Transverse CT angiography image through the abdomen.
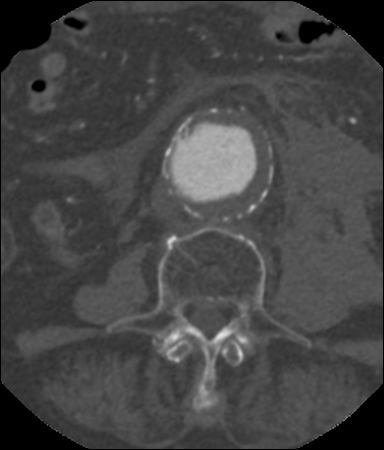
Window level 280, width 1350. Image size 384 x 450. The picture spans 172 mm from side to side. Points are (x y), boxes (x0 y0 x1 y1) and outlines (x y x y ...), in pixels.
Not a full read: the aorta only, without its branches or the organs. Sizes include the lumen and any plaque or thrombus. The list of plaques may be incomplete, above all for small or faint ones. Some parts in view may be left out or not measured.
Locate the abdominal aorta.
Outline (213 107 233 108 250 116 264 130 272 147 272 174 263 197 240 218 222 219 210 215 205 219 196 219 182 208 174 189 165 182 165 152 171 135 184 119 197 111).
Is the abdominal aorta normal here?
Aneurysm.
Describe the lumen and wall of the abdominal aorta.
Patent lumen: outline (204 122 246 129 254 146 255 170 242 191 213 200 193 201 177 192 170 173 170 157 177 142 192 132 196 125), about 480 HU. Non-calcified wall material: outline (216 107 224 116 233 108 254 119 269 138 273 154 273 167 263 170 267 186 258 188 257 198 244 209 225 215 201 212 193 203 220 200 246 188 257 169 252 135 243 126 205 120 180 137 197 111 210 114), along the left wall.
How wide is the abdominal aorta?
51 x 49 mm.